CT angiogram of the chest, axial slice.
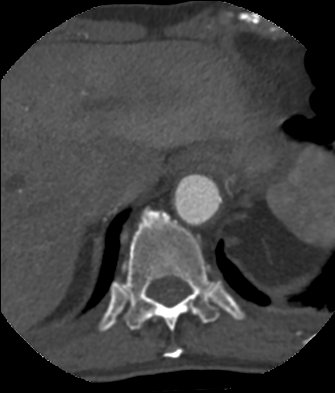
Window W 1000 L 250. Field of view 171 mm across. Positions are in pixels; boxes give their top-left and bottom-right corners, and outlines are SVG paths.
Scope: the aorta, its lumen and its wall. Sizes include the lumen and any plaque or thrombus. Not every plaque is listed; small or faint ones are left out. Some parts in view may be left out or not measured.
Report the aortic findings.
Descending thoracic aorta x1=176 y1=176 x2=223 y2=227: single lumen, without aneurysm or stenosis, measuring 28 by 24 mm. Lumen: near 400 HU. Non-calcified wall material: (x=214, y=218), on the left posterior side.